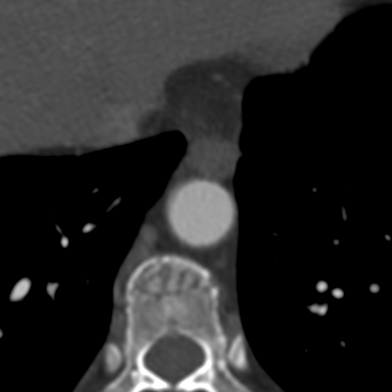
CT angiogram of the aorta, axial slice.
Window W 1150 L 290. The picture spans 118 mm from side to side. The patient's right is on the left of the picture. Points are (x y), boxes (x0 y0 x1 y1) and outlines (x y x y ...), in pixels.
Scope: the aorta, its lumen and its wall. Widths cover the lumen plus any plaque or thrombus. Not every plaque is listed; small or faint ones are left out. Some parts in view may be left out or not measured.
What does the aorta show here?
Aorta: (166 179 234 245)
- finding: normal
- size: diameter about 20 mm
- lumen: about 440 HU